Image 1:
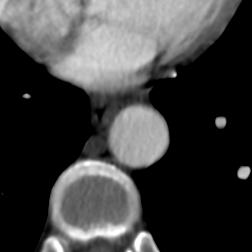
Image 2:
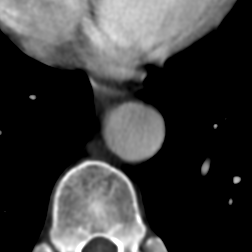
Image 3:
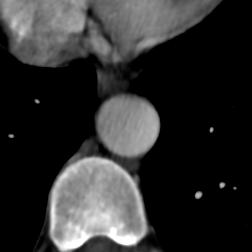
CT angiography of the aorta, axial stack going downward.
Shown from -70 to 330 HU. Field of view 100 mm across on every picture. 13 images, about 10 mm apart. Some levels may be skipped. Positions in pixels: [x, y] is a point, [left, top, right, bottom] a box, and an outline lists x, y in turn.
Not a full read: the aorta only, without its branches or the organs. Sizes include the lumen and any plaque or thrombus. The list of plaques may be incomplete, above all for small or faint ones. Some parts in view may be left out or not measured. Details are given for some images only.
Image 1. Descending aorta [110, 105, 168, 166]: single lumen, without aneurysm or stenosis, 25 x 23 mm.
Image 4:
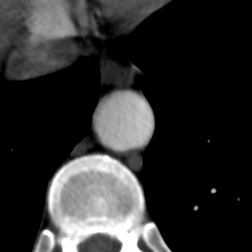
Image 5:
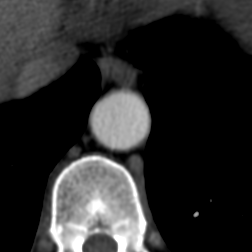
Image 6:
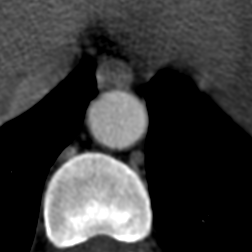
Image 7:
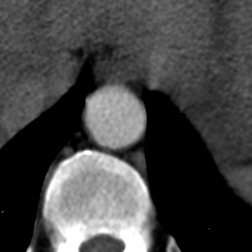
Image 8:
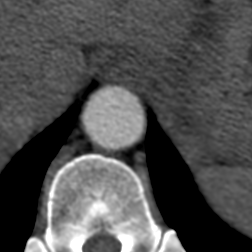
Image 6. Descending aorta [88, 90, 146, 148]: single lumen, without aneurysm or stenosis, measuring 23 by 23 mm.
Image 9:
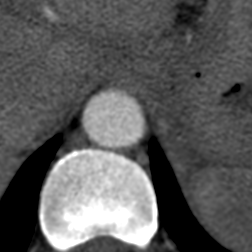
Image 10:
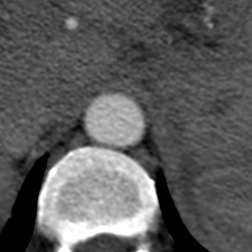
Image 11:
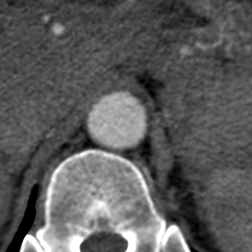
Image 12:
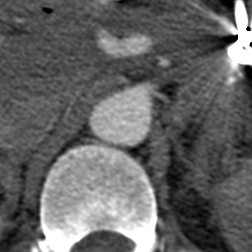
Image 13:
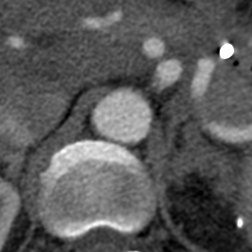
Image 13. Aorta [93, 88, 151, 143]: not aneurysmal, dissected or narrowed, measuring 23 by 22 mm.
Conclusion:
No aneurysm, dissection or stenosis on these images.